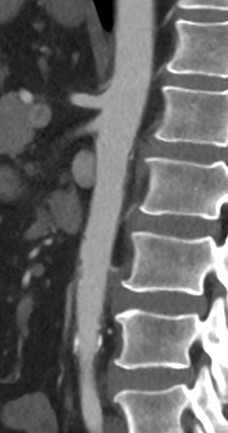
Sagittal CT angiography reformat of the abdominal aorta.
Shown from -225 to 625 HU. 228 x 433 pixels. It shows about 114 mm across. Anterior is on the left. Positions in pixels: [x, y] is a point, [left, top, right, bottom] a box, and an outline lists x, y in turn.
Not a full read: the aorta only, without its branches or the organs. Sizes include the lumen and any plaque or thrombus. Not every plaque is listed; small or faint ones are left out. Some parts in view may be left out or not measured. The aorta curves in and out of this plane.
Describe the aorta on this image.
Aorta from the descending thoracic part to the abdominal part outline [119, 0, 151, 0, 150, 76, 120, 186, 96, 329, 103, 349, 91, 379, 81, 379, 72, 344, 79, 331, 73, 272, 79, 270, 75, 262, 83, 261, 95, 194, 95, 124, 103, 111, 97, 99, 116, 71]: single lumen, without aneurysm or stenosis, up to about 20 mm wide on this picture. Non-calcified plaque or thrombus: [77, 274]; [78, 365]; [94, 363]. Wall calcification: [76, 342]; [99, 342].